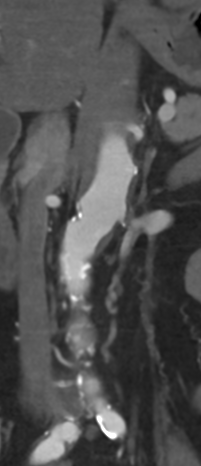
Coronal CT angiogram reformat of the abdominal aorta.
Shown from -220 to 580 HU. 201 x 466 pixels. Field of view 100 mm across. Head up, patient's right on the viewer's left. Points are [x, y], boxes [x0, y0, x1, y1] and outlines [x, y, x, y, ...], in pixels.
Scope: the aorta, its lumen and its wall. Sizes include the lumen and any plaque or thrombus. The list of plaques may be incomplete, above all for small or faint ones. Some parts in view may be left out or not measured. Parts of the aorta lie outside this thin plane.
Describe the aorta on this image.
Aorta from the diaphragm to the abdominal part outline [111, 66, 122, 66, 128, 75, 124, 79, 129, 81, 127, 92, 133, 94, 132, 111, 144, 130, 129, 142, 134, 147, 131, 156, 139, 161, 136, 176, 83, 176, 79, 165, 87, 103]: non-enhancing wall thickening beside a narrowed lumen, only partly in this plane. Patent lumen: outline [111, 134, 124, 140, 132, 162, 129, 176, 96, 175, 101, 149], about 310 HU. Wall thickening: [110, 110], about 80 HU.
Abdominal aorta outline [82, 177, 136, 177, 133, 197, 129, 201, 133, 216, 123, 218, 114, 226, 111, 239, 86, 271, 87, 286, 82, 292, 82, 301, 71, 303, 67, 286, 59, 282, 62, 267, 58, 259, 66, 235, 65, 222, 76, 211, 74, 203]: mildly dilated, up to about 26 mm wide on this picture. Patent lumen: outline [96, 177, 130, 178, 125, 211, 82, 263, 78, 279, 86, 279, 87, 286, 73, 293, 67, 290, 70, 278, 62, 273, 62, 268, 70, 269, 66, 261, 61, 263, 68, 258, 62, 255, 63, 242, 68, 223, 82, 216, 79, 201], about 300 HU. Non-calcified plaque or thrombus: outline [83, 177, 94, 179, 88, 190, 78, 199, 76, 195, 79, 193]; outline [111, 229, 113, 230, 111, 239, 94, 261, 88, 262, 87, 259, 94, 252, 99, 240]; outline [132, 177, 136, 178, 133, 197, 129, 201, 129, 208, 133, 215, 126, 218, 124, 213, 127, 207, 127, 187]. Calcified plaque: [73, 219]; [74, 298]; [80, 215]; [82, 275]; [84, 267].